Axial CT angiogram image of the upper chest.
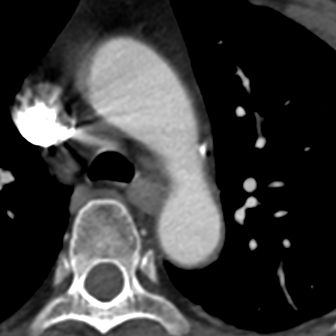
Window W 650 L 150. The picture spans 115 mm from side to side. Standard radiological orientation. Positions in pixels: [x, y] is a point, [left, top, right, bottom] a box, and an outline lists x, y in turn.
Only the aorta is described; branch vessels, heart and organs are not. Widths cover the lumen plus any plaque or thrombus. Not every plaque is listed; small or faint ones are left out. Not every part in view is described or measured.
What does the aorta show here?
Aortic arch outline [112, 41, 131, 41, 153, 53, 175, 77, 189, 106, 193, 142, 197, 146, 195, 160, 205, 190, 219, 215, 217, 242, 198, 261, 175, 259, 161, 239, 161, 218, 176, 190, 170, 159, 150, 143, 108, 121, 94, 107, 92, 67, 100, 51]: no aneurysm, dissection or stenosis, cut lengthwise, about 27 mm wide. Lumen: about 300 HU.